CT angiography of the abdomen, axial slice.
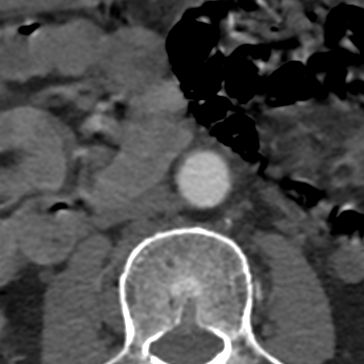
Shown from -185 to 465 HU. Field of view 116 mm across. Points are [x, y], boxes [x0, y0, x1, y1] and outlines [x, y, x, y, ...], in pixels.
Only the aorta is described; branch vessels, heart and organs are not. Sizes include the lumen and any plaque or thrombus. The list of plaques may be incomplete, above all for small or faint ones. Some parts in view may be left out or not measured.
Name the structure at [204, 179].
Lumen of the abdominal aorta.
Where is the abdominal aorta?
Outline [196, 153, 212, 153, 226, 169, 228, 187, 212, 205, 192, 203, 179, 184, 185, 162].
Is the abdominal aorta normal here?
Not aneurysmal, dissected or narrowed.
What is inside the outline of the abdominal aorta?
Lumen: about 260 HU.
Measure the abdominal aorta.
Measuring 17 by 16 mm.